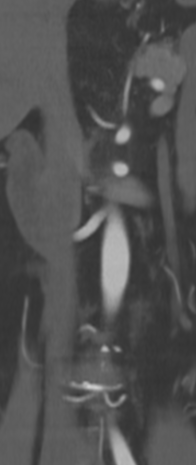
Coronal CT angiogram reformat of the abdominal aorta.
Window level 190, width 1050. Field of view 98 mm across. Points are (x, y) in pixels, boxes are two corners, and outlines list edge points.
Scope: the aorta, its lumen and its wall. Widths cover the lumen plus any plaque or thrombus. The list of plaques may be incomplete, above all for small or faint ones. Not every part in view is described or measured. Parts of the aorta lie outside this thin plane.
Aorta:
Abdominal aorta (102, 216)-(128, 307): not aneurysmal, dissected or narrowed, greatest width here about 12 mm.
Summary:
No aneurysm, dissection or stenosis here.